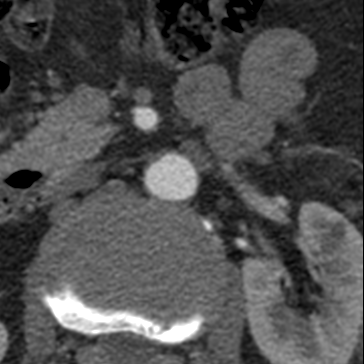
Transverse CT angiography image through the abdomen.
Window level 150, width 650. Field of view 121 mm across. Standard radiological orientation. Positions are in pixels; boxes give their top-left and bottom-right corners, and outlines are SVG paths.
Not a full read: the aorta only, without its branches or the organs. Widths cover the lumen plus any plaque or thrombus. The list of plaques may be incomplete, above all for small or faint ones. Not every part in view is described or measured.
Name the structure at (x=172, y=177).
Patent lumen of the abdominal aorta.
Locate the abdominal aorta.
x1=146 y1=151 x2=200 y2=204.
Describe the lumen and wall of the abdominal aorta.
Patent lumen: outline M167 155L185 159L194 170V191L183 198H162L146 184V172Z, about 290 HU.
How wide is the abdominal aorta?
About 18 mm across.
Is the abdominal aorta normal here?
No aneurysm, dissection or stenosis.